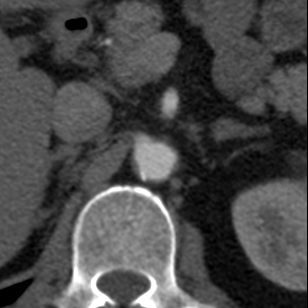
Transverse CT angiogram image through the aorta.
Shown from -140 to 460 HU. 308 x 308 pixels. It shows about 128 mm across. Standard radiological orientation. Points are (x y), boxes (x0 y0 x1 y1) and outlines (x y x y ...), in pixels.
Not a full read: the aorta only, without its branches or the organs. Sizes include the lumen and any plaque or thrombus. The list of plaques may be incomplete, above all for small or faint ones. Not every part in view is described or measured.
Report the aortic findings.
Aorta: outline (146 137 163 137 176 150 175 168 161 182 144 182 132 168 132 155)
- finding: no aneurysm, dissection or stenosis
- size: diameter about 19 mm
- patent lumen: outline (145 138 152 144 164 145 175 156 165 177 150 178 140 172 135 152), near 260 HU
- non-calcified plaque or thrombus: (135 163), on the right side; outline (150 137 163 137 175 148 176 153 162 143 152 143), on the left anterior side